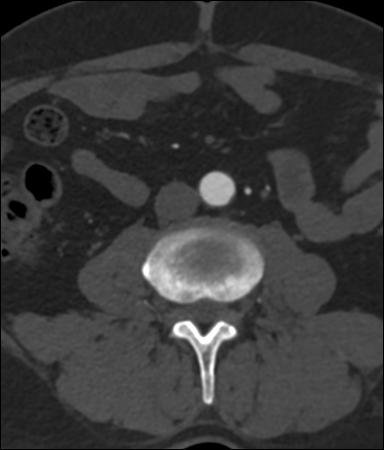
Transverse CT angiography image through the abdomen.
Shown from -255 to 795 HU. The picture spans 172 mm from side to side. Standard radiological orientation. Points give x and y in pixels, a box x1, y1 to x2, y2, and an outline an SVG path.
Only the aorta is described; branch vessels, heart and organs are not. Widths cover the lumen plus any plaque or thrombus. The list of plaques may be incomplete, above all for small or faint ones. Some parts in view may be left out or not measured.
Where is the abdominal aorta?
Outline M208 173H223L233 182V194L224 204L207 203L200 194L201 180Z.
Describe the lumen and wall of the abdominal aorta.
Lumen: near 470 HU.
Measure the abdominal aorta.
Diameter about 15 mm.
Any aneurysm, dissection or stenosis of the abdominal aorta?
No aneurysm, dissection or stenosis.